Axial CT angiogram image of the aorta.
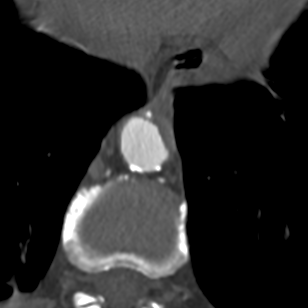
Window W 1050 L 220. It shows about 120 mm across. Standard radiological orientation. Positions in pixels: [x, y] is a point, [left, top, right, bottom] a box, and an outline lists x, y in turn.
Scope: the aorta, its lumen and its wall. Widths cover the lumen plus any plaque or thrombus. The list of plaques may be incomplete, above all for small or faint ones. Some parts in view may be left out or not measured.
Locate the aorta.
Outline [149, 113, 161, 114, 172, 123, 169, 156, 158, 170, 132, 172, 122, 160, 120, 121].
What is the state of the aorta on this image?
Not aneurysmal, dissected or narrowed.
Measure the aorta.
25 x 21 mm.
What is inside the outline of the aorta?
Lumen: [141, 142]. Non-calcified plaque or thrombus: [164, 132], on the left anterior side, near 60 HU. Wall calcification: [133, 167], along the right posterior wall; [157, 167], on the posterior side.